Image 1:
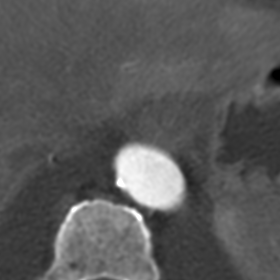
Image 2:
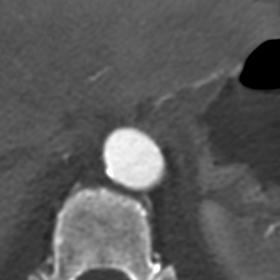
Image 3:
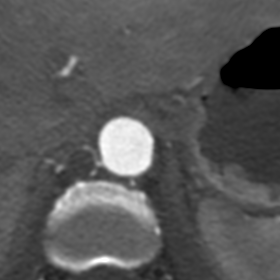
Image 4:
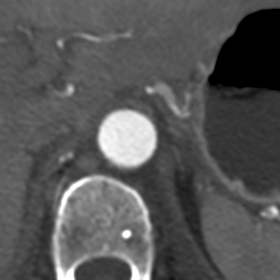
Consecutive axial CT angiography images running from head to feet.
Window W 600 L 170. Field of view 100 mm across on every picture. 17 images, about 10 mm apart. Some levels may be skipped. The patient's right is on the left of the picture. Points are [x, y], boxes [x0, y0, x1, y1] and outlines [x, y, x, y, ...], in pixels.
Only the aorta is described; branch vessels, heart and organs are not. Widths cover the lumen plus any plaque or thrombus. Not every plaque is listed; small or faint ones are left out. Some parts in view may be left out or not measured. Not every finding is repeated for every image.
Image 1. Aorta outline [130, 148, 154, 151, 177, 170, 181, 191, 171, 205, 155, 207, 141, 203, 125, 186, 115, 186, 111, 182, 118, 156]: no aneurysm, dissection or stenosis, about 19 mm wide, cut at a slant. Calcified plaque: [119, 183], on the right side.
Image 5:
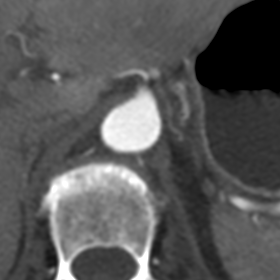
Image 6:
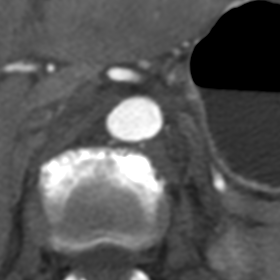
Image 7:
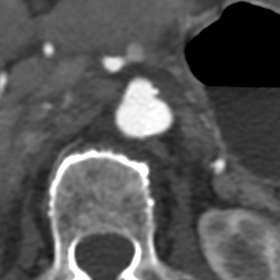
Image 7. Abdominal aorta outline [141, 95, 153, 95, 166, 106, 168, 124, 162, 130, 135, 135, 118, 123, 120, 107, 128, 99]: not aneurysmal, dissected or narrowed, short axis about 14 mm (oblique cut).
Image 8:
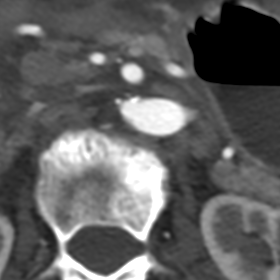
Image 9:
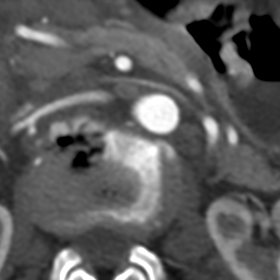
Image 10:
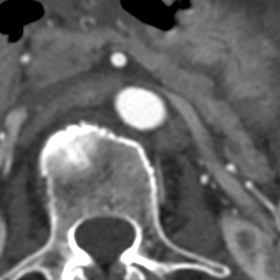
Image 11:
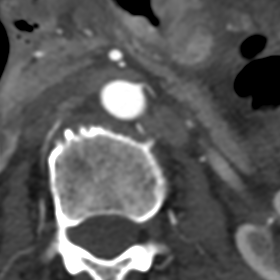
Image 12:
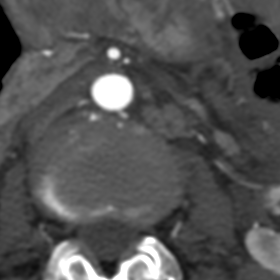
Image 8. Abdominal aorta outline [130, 97, 177, 104, 183, 110, 183, 124, 168, 133, 152, 133, 138, 128, 122, 112, 122, 105]: single lumen, without aneurysm or stenosis, seen along its length, about 12 mm in width.
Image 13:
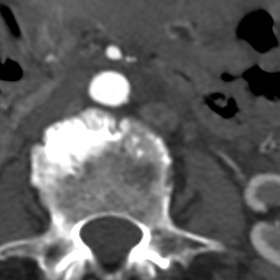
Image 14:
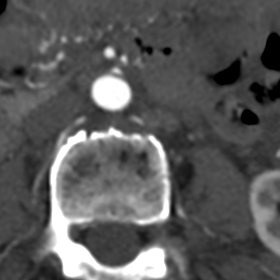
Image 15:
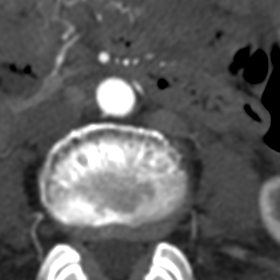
Image 13. Abdominal aorta outline [104, 72, 119, 74, 127, 82, 127, 93, 121, 101, 107, 103, 92, 94, 92, 82]: single lumen, without aneurysm or stenosis, measuring 13 by 11 mm.
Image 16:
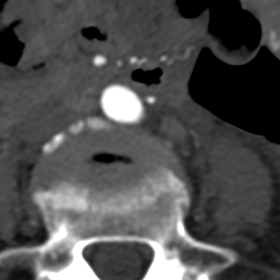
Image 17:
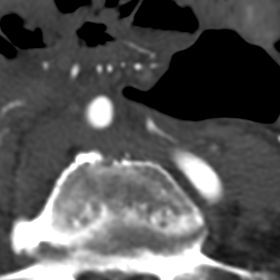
Image 17. Right iliac artery [104, 112]: no dissection or stenosis seen.
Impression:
No aneurysm, dissection or stenosis on these images. Atherosclerosis, with calcified plaque.